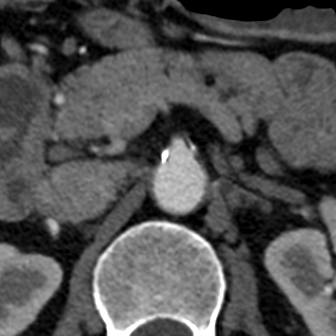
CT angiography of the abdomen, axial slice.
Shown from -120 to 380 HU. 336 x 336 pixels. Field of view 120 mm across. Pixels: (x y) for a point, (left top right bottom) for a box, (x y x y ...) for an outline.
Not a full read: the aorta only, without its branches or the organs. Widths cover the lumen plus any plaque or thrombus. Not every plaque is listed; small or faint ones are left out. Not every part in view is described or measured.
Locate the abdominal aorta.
(154 151 202 211).
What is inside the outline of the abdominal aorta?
Lumen: about 240 HU. Wall calcification: (164 155), on the right anterior side.
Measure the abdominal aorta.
Short axis about 17 mm (oblique cut).
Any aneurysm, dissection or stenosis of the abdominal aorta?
Single lumen, without aneurysm or stenosis.